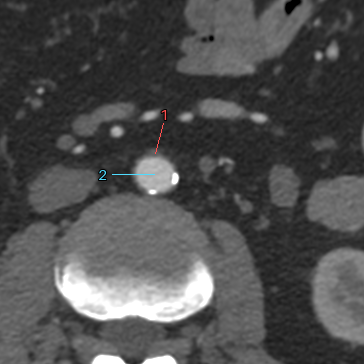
CT angiogram of the abdomen, axial slice.
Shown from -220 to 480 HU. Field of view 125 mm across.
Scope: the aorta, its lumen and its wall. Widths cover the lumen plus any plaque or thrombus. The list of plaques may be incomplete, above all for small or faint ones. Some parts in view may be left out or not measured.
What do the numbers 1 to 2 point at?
1. Non-calcified plaque or thrombus in the abdominal aorta.
2. Contrast-filled lumen of the abdominal aorta.
No aneurysm, dissection or stenosis here. Atherosclerosis, with non-calcified plaque or thrombus.